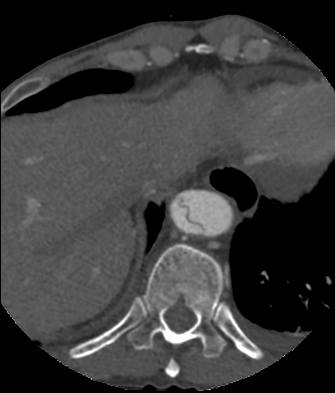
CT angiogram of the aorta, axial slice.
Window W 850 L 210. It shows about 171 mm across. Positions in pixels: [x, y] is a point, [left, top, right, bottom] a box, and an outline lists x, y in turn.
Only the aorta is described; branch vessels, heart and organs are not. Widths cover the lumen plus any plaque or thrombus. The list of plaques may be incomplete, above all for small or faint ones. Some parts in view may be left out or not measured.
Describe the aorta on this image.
Aorta [172, 191, 231, 235]: dissection, with two lumens, about 23 mm wide, cut at a slant. True lumen: outline [177, 197, 180, 198, 178, 205, 186, 208, 186, 220, 189, 223, 197, 224, 201, 228, 200, 232, 186, 232, 177, 226, 172, 217, 172, 204], along the right wall, near 340 HU. False lumen: outline [186, 191, 207, 191, 219, 195, 230, 208, 230, 224, 223, 231, 214, 235, 205, 235, 203, 225, 190, 218, 190, 208, 180, 195], along the left wall, near 330 HU.